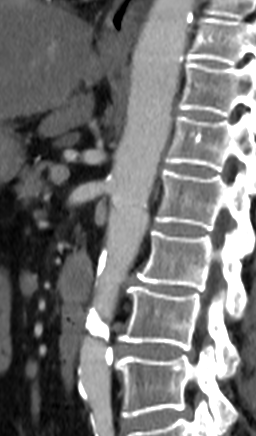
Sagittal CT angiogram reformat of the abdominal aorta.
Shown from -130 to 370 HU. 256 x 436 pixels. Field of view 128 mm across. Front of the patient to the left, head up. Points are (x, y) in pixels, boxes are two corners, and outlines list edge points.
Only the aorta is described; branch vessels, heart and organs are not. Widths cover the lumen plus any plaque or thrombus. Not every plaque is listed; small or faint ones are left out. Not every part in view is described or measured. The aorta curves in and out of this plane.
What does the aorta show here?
Aorta from the descending thoracic part to the abdominal part: outline (156, 0) (200, 0) (186, 29) (171, 126) (147, 195) (147, 226) (109, 320) (110, 394) (80, 394) (77, 369) (88, 303) (112, 206) (107, 178) (128, 121) (132, 58)
- finding: not aneurysmal, dissected or narrowed
- size: up to about 24 mm wide on this picture
- calcified plaque: (81, 390); (91, 317); (101, 266); (109, 357); (181, 58); (190, 18)